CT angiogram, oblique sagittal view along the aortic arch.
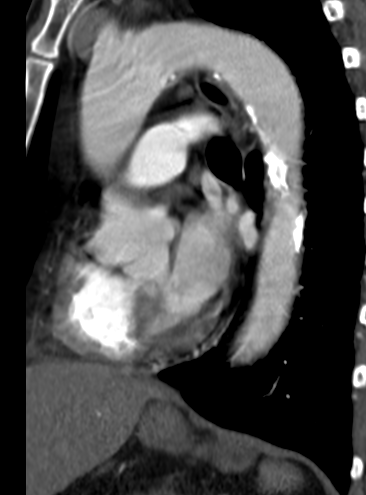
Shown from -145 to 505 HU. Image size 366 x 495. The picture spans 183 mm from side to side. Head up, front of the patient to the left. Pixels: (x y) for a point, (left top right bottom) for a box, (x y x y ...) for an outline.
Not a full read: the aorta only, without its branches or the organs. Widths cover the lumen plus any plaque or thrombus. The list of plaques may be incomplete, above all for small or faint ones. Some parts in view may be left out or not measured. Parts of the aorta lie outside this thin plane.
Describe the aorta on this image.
Proximal ascending aorta outline (104 193 111 193 112 197 117 195 129 203 132 208 154 208 156 205 163 205 158 209 164 210 165 216 171 221 173 237 167 242 108 242 102 229 106 211 102 202 105 199): no aneurysm, dissection or stenosis, only partly in this plane.
Aorta from the ascending part to the descending thoracic part (82 23 304 364): borderline calibre in the ascending part; not dissected or narrowed, up to about 37 mm wide on this picture. Non-calcified wall material: outline (273 195 276 197 273 203 275 214 270 224 266 224 264 220 267 213 264 205); outline (291 293 294 294 294 301 290 305 290 311 287 312 286 305); outline (298 254 301 259 299 272 296 273 294 256). Wall calcification: (162 81); (172 76); (250 110); (270 160); (298 231).